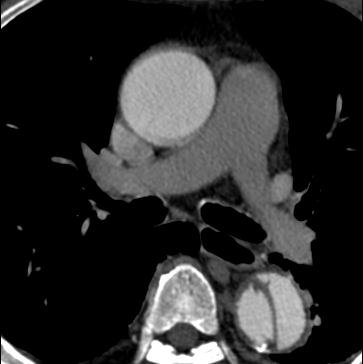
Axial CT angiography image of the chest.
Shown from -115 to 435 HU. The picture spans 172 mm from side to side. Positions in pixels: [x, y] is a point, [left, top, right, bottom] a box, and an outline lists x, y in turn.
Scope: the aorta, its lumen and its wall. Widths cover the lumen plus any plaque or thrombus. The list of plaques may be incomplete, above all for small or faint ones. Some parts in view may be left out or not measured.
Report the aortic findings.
Ascending aorta: outline [169, 51, 186, 52, 206, 66, 213, 79, 213, 104, 209, 115, 185, 142, 154, 143, 140, 136, 125, 119, 122, 109, 123, 84, 129, 72, 140, 61, 150, 55]
- finding: mildly dilated
- size: about 44 mm across
Descending thoracic aorta: outline [263, 273, 288, 276, 301, 299, 304, 326, 291, 345, 279, 346, 271, 339, 254, 343, 240, 326, 238, 302, 242, 294]
- finding: dissection
- size: about 33 mm across
- true lumen: [245, 307], on the right side, about 270 HU
- false lumen: [266, 277], on the anterior side; [285, 339], on the left posterior side; [292, 314], on the left side
The ascending aorta is spared here and on the rest of the scan: Stanford type B.